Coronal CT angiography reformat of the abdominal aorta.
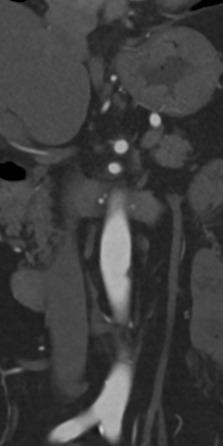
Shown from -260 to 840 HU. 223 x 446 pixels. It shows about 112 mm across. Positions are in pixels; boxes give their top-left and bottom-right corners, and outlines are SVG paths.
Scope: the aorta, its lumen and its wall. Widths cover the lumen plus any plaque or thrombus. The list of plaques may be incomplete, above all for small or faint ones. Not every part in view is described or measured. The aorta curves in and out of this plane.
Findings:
Abdominal aorta outline M115 212L122 213L129 235V263L126 270L130 271V274L125 275L127 288L122 307H117L111 300L100 262L104 230Z: single lumen, without aneurysm or stenosis, up to about 14 mm wide on this picture.
Abdominal aorta outline M118 366H126L129 373L126 400L119 421L99 419L77 421L86 417L93 408L103 393L106 382Z: no aneurysm, dissection or stenosis, greatest width here about 14 mm.
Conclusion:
No aneurysm, dissection or stenosis here.